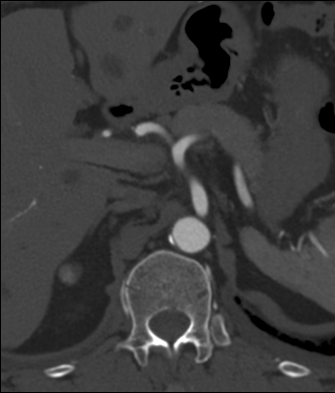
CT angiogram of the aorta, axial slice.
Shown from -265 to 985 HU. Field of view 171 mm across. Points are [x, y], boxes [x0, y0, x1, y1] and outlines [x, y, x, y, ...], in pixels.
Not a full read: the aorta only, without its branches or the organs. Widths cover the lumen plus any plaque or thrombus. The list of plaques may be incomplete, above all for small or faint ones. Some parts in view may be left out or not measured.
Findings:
Aorta [168, 217, 209, 252]: not aneurysmal, dissected or narrowed, 21 x 18 mm. Wall calcification: [171, 240], along the right wall.
IMPRESSION
No aneurysm, dissection or stenosis here. Atherosclerosis, with calcified plaque.